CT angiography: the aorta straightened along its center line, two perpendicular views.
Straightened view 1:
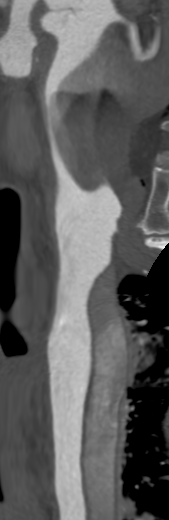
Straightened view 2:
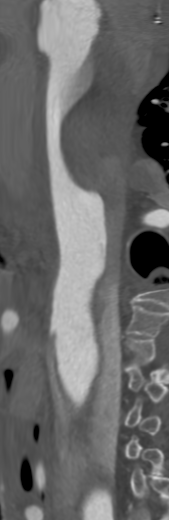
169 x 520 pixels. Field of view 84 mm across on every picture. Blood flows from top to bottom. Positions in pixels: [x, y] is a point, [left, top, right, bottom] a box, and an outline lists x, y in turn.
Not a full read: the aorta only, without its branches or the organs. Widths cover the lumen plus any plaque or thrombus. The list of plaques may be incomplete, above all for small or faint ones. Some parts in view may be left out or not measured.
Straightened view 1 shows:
Aorta from the ascending part to the descending thoracic part: [33, 0, 147, 519]
- finding: dissected, with a true and a false lumen
- size: up to about 46 mm wide on this picture
- true lumen: [85, 226], about 660 HU
- false lumen: outline [42, 116, 46, 120, 47, 138, 56, 177, 52, 208, 45, 198, 46, 186, 43, 184, 45, 173, 41, 162, 42, 145, 39, 142, 37, 127]; [95, 134]; outline [108, 266, 122, 319, 129, 323, 125, 359, 117, 368, 124, 384, 117, 402, 122, 435, 114, 444, 120, 461, 112, 476, 114, 503, 105, 508, 117, 514, 86, 519, 89, 491, 82, 487, 80, 439, 92, 368, 87, 305, 95, 279]
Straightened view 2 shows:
Aorta from the ascending part to the descending thoracic part: [35, 0, 141, 519]
- finding: dissection, with two lumens
- size: up to about 45 mm wide on this picture
- true lumen: [81, 233]
- false lumen: [72, 439]; [96, 141]
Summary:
Dissection of the ascending aorta, aortic arch and descending aorta. The ascending aorta is involved: Stanford type A.